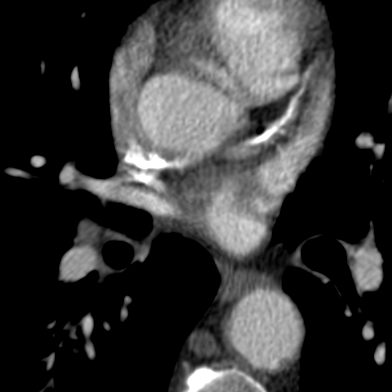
Axial CT angiogram image of the chest.
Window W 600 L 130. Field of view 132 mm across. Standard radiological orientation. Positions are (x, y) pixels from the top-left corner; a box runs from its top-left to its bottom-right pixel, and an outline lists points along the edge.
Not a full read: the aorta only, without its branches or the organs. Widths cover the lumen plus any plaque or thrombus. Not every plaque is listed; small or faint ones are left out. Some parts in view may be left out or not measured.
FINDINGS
Proximal ascending aorta (138, 74)-(244, 160): not aneurysmal, dissected or narrowed, about 28 mm wide, cut at a slant.
Descending thoracic aorta (225, 288)-(299, 370): no aneurysm, dissection or stenosis, about 26 mm across. Non-calcified wall material: (285, 362), on the left posterior side.
IMPRESSION
No aneurysm, dissection or stenosis here. Atherosclerosis, with non-calcified plaque or thrombus.